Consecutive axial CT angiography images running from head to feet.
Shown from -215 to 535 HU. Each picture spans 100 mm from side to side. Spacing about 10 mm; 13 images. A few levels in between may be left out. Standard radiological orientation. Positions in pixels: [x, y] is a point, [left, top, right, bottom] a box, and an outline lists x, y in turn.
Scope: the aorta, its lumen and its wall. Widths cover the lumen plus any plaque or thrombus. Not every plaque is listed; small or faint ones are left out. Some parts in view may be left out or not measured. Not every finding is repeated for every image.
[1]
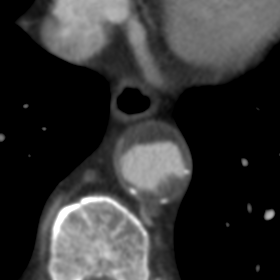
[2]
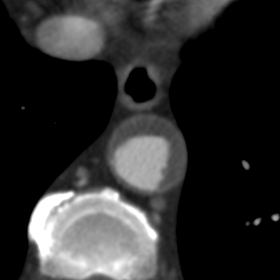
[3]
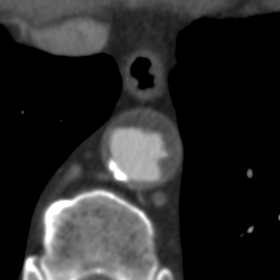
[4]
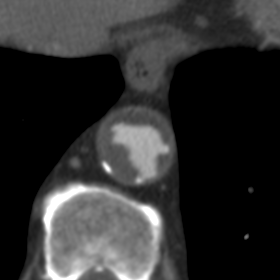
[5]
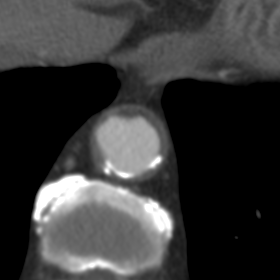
Image 1. Descending aorta outline [145, 125, 160, 125, 175, 132, 187, 152, 187, 176, 175, 190, 160, 197, 134, 197, 118, 170, 118, 152, 122, 142, 135, 129]: non-enhancing wall thickening beside the lumen, 27 x 25 mm. Contrast-filled lumen: [146, 165], 60% of the cross-section. Wall thickening: [150, 134], on the anterior side; [169, 186], on the left posterior side.
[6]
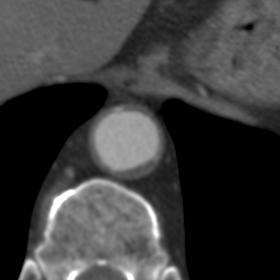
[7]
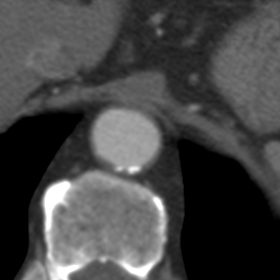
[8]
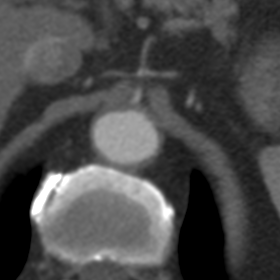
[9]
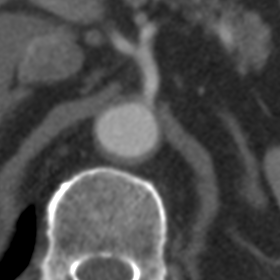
Image 9. Aorta outline [117, 101, 147, 101, 157, 122, 157, 140, 153, 148, 135, 162, 113, 160, 96, 141, 96, 121, 110, 104]: no aneurysm, dissection or stenosis, 23 x 22 mm.
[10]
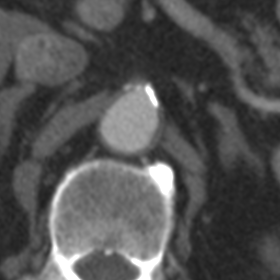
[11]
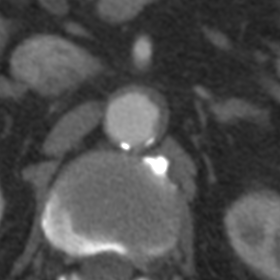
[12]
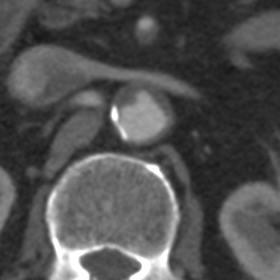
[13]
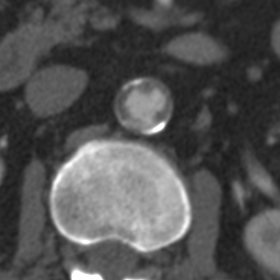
Image 12. Abdominal aorta outline [132, 86, 156, 87, 168, 99, 170, 120, 157, 137, 145, 141, 126, 139, 111, 120, 115, 99]: no aneurysm, dissection or stenosis, 22 x 20 mm. Contrast-filled lumen: [145, 118]. Non-calcified plaque or thrombus: [127, 96], on the right anterior side; [159, 97], on the left anterior side. Wall calcification: [114, 116], along the right wall.
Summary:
Non-enhancing wall thickening of the descending aorta, seen from images 1 to 5. Calcified and non-calcified wall material.